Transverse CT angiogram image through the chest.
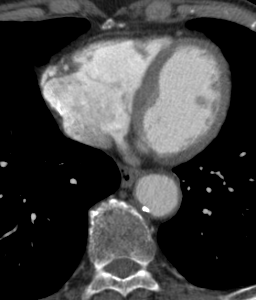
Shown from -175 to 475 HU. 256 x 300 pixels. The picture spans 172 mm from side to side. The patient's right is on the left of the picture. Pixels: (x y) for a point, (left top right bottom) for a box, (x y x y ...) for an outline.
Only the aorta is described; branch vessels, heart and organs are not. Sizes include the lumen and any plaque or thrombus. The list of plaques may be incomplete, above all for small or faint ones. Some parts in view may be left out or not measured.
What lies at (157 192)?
Contrast-filled lumen of the descending aorta.
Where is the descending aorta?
(135 171 179 217).
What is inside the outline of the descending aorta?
Contrast-filled lumen: (157 192). Non-calcified plaque or thrombus: outline (151 171 164 171 171 177 168 178 164 175 149 174 148 173), on the anterior side, about 50 HU. Wall calcification: (145 209), on the right posterior side.
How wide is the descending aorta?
Diameter about 31 mm.
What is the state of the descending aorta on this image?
Wider than usual; no dissection or stenosis.